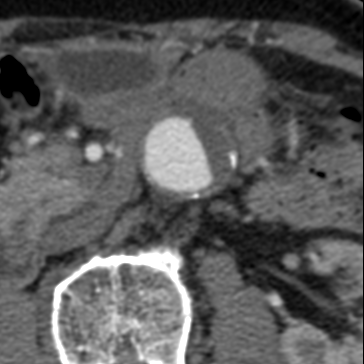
Axial CT angiogram image of the abdomen.
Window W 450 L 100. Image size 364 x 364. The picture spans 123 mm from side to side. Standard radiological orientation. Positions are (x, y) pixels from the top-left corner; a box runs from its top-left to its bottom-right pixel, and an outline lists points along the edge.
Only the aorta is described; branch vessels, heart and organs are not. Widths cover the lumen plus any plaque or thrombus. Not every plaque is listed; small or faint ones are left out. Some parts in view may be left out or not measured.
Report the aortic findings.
Abdominal aorta: outline (177, 109) (203, 110) (217, 118) (238, 153) (238, 164) (222, 182) (198, 197) (177, 197) (163, 191) (153, 183) (143, 163) (143, 143) (149, 129) (158, 118)
- finding: aneurysm
- size: measuring 32 by 30 mm
- lumen: outline (175, 117) (190, 123) (206, 157) (211, 179) (196, 191) (160, 185) (145, 163) (145, 139) (160, 122), on the right side
- non-calcified wall material: outline (177, 109) (198, 109) (211, 114) (222, 123) (232, 143) (226, 176) (217, 187) (203, 195) (197, 190) (213, 179) (207, 157) (191, 123) (177, 115) (169, 116) (169, 112), along the left anterior wall